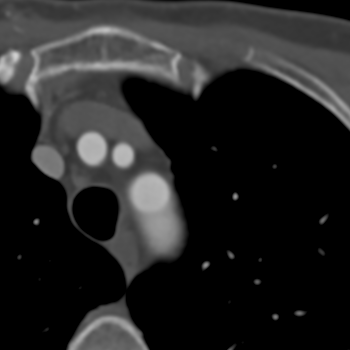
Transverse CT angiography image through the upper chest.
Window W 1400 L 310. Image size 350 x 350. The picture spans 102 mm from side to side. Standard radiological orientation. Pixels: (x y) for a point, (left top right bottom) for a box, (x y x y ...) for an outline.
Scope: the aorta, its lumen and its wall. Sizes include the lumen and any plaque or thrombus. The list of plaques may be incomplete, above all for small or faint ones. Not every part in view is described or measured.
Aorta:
Aortic arch outline (146 174 154 174 169 184 165 214 160 219 150 219 131 198 133 185): not aneurysm-sized on this cut, with no dissection or stenosis, only partly in this plane. Contrast-filled lumen: near 560 HU.
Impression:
In the parts described, no dissection or stenosis here.